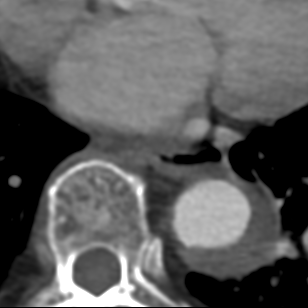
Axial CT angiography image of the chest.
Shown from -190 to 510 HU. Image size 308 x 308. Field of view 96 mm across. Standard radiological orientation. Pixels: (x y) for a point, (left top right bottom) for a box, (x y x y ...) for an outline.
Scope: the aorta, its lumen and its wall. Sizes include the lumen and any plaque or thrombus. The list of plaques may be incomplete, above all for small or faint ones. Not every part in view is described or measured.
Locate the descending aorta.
(163 178 274 272).
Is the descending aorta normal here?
Non-enhancing wall thickening beside the lumen.
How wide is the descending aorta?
35 x 30 mm.
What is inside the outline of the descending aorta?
Contrast-filled lumen: outline (206 181 224 181 248 202 246 227 233 242 215 247 187 244 180 240 174 227 180 196), on the right anterior side, 45% of the cross-section. Wall thickening: outline (235 181 254 187 272 209 274 238 268 252 254 266 239 272 202 270 187 264 174 251 176 242 169 235 172 231 187 245 215 248 233 243 247 227 249 202 234 186), along the left posterior wall.